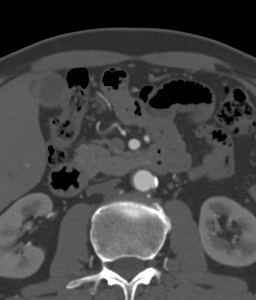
CT angiogram of the abdomen, axial slice.
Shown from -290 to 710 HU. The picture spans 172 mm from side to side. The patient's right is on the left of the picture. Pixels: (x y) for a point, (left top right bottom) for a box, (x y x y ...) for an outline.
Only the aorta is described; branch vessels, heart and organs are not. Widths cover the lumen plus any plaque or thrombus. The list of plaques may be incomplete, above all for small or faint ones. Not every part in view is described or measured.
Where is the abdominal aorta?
(129 170 157 192).
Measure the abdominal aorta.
About 14 mm wide, cut at a slant.
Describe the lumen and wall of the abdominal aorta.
Patent lumen: (143 180). Calcified plaque: (156 181), along the left wall.
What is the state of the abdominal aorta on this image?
Not aneurysmal, dissected or narrowed.